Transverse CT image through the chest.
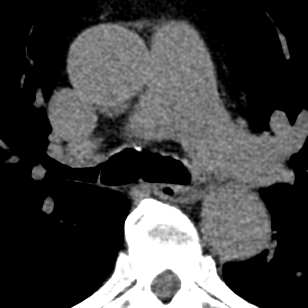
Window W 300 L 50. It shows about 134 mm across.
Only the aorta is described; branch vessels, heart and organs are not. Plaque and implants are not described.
Aortic parts shown: ascending aorta and descending thoracic aorta.
Summary:
Non-contrast CT. The aortic blood measures about 50 HU. No significant aortic disease.